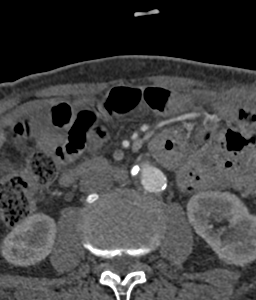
Transverse CT angiogram image through the abdomen.
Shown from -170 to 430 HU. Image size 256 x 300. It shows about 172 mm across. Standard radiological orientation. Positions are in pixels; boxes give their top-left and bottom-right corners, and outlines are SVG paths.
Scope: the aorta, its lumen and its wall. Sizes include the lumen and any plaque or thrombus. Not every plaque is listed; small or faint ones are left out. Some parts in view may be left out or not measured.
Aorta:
Abdominal aorta x1=140 y1=165 x2=165 y2=192: single lumen, without aneurysm or stenosis, about 15 mm wide, cut at a slant. Calcified plaque: (x=163, y=187), on the left posterior side.
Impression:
No aneurysm, dissection or stenosis here. Atherosclerosis, with aortic wall calcification.